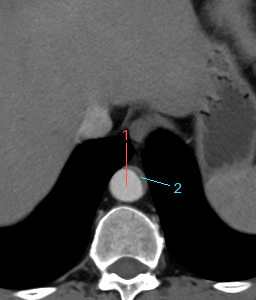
CT angiogram of the aorta, axial slice.
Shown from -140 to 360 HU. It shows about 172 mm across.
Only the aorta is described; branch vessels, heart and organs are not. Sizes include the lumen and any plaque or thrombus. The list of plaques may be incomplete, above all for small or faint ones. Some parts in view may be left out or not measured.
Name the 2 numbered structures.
1. Lumen of the aorta.
2. Non-calcified wall material in the aorta.
No aneurysm, dissection or stenosis here. Atherosclerosis, with non-calcified plaque or thrombus.